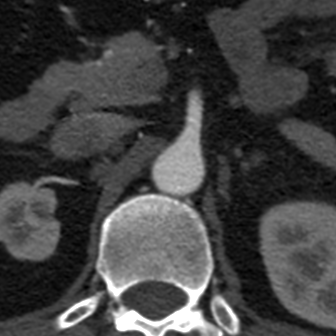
Axial CT angiography image of the abdomen.
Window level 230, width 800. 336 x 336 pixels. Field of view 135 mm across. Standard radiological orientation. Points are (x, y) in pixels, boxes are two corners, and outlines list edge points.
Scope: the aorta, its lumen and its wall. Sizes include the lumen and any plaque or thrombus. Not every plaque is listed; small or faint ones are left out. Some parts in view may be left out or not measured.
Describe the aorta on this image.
Abdominal aorta (154, 144)-(203, 193): single lumen, without aneurysm or stenosis, measuring 21 by 20 mm. Contrast-filled lumen: near 360 HU.